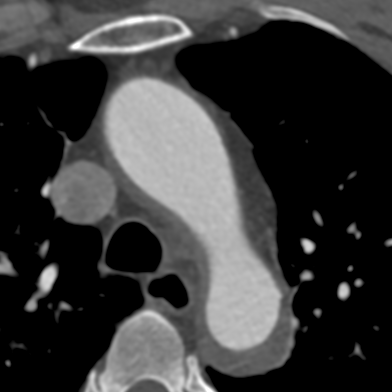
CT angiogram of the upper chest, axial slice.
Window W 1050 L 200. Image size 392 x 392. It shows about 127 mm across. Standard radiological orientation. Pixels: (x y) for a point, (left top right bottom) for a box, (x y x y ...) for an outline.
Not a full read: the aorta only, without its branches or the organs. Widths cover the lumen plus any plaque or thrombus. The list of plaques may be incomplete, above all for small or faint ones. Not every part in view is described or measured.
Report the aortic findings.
Aortic arch: outline (131 79 159 79 183 91 206 112 221 137 229 159 244 237 256 257 291 294 287 342 272 367 256 371 226 369 214 365 201 348 197 329 201 292 199 240 177 214 148 195 127 175 104 133 106 106 114 92)
- finding: not aneurysmal, dissected or narrowed
- size: seen along its length, about 32 mm in width
- non-calcified wall material: outline (200 249 204 249 208 260 204 304 199 303); outline (277 279 291 294 287 342 279 360 272 367 256 371 235 371 214 365 199 342 197 308 204 307 206 327 222 347 232 351 256 347 271 334 280 317 282 292)